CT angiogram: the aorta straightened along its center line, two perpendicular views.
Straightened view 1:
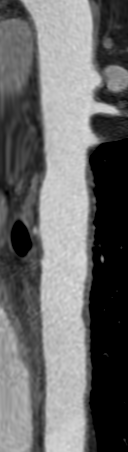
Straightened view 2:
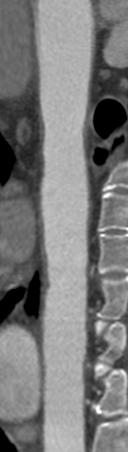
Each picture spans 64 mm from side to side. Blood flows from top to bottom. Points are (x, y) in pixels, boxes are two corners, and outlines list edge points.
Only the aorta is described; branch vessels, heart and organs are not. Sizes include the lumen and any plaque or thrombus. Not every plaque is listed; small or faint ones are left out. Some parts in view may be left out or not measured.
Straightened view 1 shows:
Aorta from the ascending part to the descending thoracic part (28, 0)-(106, 451): no aneurysm, dissection or stenosis, up to about 28 mm wide on this picture. Non-calcified plaque or thrombus: (85, 310); (86, 289).
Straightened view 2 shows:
Aorta from the ascending part to the descending thoracic part (35, 0)-(93, 451): single lumen, without aneurysm or stenosis, up to about 28 mm wide on this picture. Non-calcified plaque or thrombus: (43, 256).
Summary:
No aneurysm, dissection or stenosis here. Atherosclerosis, with non-calcified plaque or thrombus.